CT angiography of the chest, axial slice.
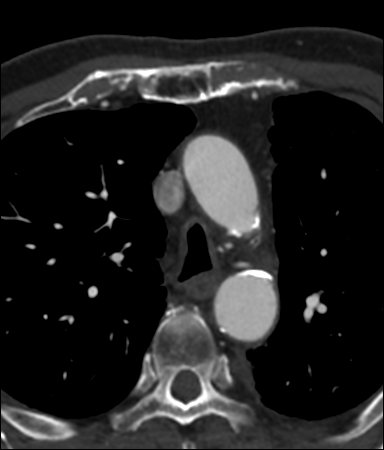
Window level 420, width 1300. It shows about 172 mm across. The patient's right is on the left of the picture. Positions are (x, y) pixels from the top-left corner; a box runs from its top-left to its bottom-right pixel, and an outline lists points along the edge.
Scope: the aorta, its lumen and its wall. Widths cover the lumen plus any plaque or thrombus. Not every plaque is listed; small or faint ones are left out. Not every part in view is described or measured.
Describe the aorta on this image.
Ascending aorta: (183, 135)-(260, 234)
- finding: single lumen, without aneurysm or stenosis
- size: seen along its length, about 26 mm in width
- lumen: near 640 HU
- wall calcification: (234, 231); (257, 220)
Descending aorta: (215, 267)-(275, 339)
- finding: not aneurysmal, dissected or narrowed
- size: about 27 mm wide, cut at a slant
- lumen: about 620 HU
- wall calcification: (223, 330), along the right posterior wall; (262, 274), along the anterior wall